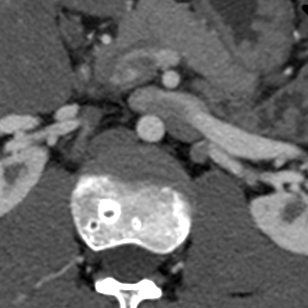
Transverse CT angiogram image through the abdomen.
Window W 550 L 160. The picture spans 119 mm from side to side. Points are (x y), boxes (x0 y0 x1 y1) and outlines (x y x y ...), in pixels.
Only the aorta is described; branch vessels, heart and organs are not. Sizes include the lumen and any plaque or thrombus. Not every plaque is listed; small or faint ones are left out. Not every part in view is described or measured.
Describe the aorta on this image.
Abdominal aorta: (139 116 161 139)
- finding: single lumen, without aneurysm or stenosis
- size: about 9 mm across